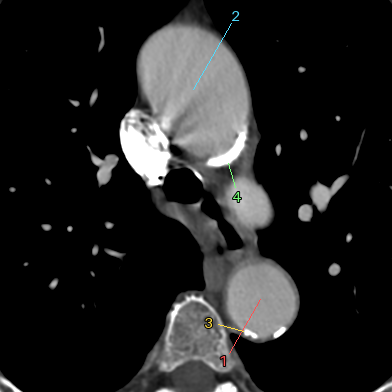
Axial CT angiogram image of the chest.
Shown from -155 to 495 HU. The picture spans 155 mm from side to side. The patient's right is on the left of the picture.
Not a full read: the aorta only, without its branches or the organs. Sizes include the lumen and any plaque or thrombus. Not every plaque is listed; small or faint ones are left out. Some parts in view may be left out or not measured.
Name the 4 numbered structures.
1. Lumen of the descending thoracic aorta.
2. Lumen of the ascending aorta.
3. Calcified plaque in the descending thoracic aorta.
4. Calcified plaque in the ascending aorta.
Borderline calibre of the ascending aorta. Atherosclerosis, with calcified plaque and non-calcified plaque or thrombus.